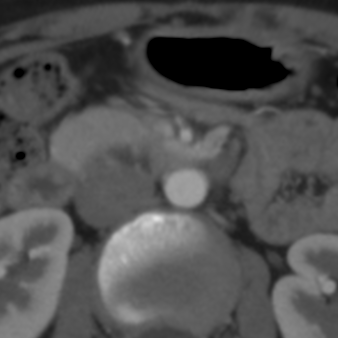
Transverse CT angiography image through the abdomen.
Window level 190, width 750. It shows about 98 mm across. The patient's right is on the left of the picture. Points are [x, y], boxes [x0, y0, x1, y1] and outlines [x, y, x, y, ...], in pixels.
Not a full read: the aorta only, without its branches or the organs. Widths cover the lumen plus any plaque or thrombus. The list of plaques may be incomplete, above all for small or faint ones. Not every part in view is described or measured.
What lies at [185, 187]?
Lumen of the abdominal aorta.
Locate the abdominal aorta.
[167, 171, 203, 204].
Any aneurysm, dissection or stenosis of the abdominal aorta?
No aneurysm, dissection or stenosis.
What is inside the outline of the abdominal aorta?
Lumen: about 270 HU.
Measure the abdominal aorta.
About 11 mm across.